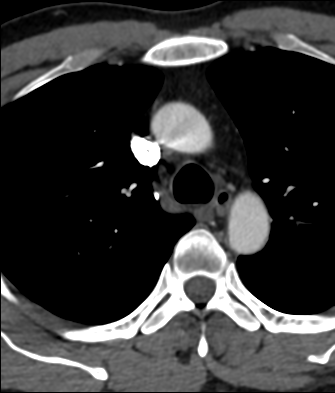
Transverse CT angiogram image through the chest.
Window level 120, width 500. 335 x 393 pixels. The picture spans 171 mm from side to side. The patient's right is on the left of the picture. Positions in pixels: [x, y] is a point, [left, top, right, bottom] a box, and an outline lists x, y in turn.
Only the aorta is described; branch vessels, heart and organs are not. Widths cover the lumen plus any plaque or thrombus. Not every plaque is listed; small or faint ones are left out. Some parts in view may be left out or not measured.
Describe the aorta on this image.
Ascending aorta [153, 102, 211, 152]: normal, about 25 mm wide, cut at a slant.
Descending aorta [228, 193, 268, 253]: unremarkable, about 21 mm wide, cut at a slant.